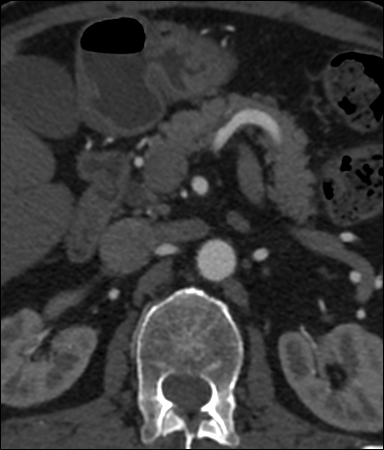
Axial CT angiogram image of the abdomen.
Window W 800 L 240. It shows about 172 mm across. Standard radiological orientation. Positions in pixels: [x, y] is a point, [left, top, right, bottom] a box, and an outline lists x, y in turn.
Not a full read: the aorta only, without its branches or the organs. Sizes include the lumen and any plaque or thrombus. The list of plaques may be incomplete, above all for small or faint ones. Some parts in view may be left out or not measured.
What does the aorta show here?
Abdominal aorta: outline [210, 242, 225, 243, 233, 254, 233, 266, 221, 278, 209, 278, 198, 264, 200, 252]
- finding: single lumen, without aneurysm or stenosis
- size: 17 x 16 mm